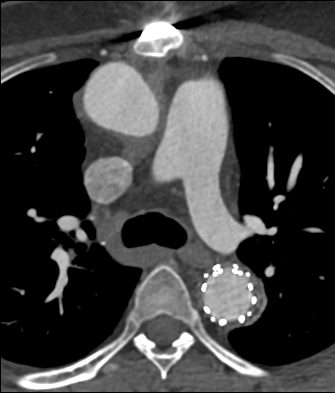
Transverse CT angiography image through the chest.
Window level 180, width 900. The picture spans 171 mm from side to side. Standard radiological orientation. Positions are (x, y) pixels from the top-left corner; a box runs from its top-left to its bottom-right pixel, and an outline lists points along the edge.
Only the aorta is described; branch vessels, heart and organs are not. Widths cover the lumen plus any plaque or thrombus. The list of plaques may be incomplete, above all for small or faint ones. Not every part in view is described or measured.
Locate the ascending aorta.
(84, 63)-(158, 135).
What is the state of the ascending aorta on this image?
Single lumen, without dissection or stenosis; this cut does not show the true width.
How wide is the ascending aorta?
About 33 mm wide, cut at a slant.
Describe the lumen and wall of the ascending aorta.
Patent lumen: about 360 HU.
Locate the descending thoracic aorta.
(203, 267)-(264, 325).
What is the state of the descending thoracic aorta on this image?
Wider than usual; no dissection or stenosis.
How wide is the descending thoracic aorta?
32 x 29 mm.
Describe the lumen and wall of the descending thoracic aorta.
Patent lumen: (225, 295), on the right side, near 320 HU. Non-calcified plaque or thrombus: (235, 323), on the posterior side; outline (253, 275) (261, 284) (264, 300) (258, 314) (252, 320) (246, 321) (245, 316) (250, 317) (253, 314) (249, 309) (250, 306) (261, 303) (252, 293) (254, 290) (251, 283), along the left wall. A stent is in place; its struts show as bright spots around the lumen.